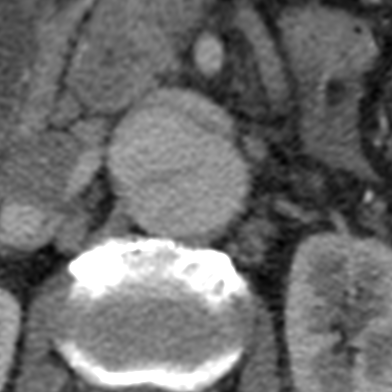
CT angiogram of the aorta, axial slice.
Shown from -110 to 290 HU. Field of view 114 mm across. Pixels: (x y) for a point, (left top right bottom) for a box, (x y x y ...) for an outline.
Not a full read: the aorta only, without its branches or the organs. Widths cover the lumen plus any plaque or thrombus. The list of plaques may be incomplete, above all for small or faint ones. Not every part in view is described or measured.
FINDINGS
Aorta outline (151 108 181 108 199 128 225 140 246 166 246 192 239 208 204 238 186 233 160 238 141 226 125 210 118 179 100 164 100 154 114 143 116 131 130 117): dissection, short axis about 35 mm (oblique cut). True lumen: outline (151 108 186 115 194 128 218 135 227 144 204 155 179 155 165 167 124 183 109 166 110 151 118 148 116 131 138 112), on the right anterior side. False lumen: outline (228 146 246 166 246 192 239 198 239 208 218 229 160 238 129 213 124 193 130 189 131 181 167 184 172 174 180 173 179 169 169 169 171 161 204 156), on the left posterior side, about 120 HU.
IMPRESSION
Dissection of the aorta.